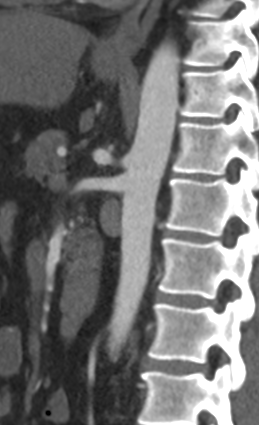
CT angiogram of the abdomen, sagittal view.
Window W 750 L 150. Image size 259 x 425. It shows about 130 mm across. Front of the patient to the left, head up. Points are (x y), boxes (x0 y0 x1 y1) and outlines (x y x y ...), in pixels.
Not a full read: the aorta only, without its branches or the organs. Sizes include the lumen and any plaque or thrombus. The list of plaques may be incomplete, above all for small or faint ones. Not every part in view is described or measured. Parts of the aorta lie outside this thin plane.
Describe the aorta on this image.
Aorta from the diaphragm to the abdominal part outline (162 48 169 48 177 59 177 109 167 159 153 201 144 285 128 329 121 341 113 343 111 324 122 277 125 205 125 192 117 188 117 178 127 172 122 161 135 144 145 78): unremarkable, up to about 19 mm wide on this picture.